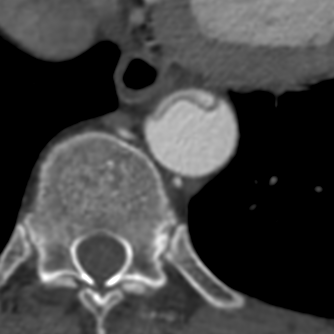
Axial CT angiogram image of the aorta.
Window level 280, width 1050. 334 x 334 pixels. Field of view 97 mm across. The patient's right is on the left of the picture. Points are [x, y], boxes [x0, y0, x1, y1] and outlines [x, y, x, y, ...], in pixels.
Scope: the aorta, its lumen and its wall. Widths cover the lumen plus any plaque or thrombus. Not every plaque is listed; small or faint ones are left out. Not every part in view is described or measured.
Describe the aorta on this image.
[{"segment": "aorta", "location": "[144, 91, 235, 175]", "finding": "dissection", "size": "measuring 26 by 25 mm", "true lumen": "[175, 97], on the right anterior side; [203, 97], on the anterior side", "false lumen": "[189, 140], about 500 HU"}]